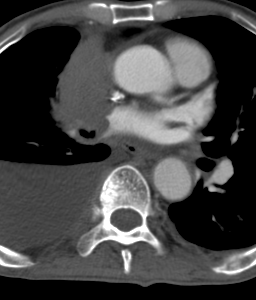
CT angiogram of the chest, axial slice.
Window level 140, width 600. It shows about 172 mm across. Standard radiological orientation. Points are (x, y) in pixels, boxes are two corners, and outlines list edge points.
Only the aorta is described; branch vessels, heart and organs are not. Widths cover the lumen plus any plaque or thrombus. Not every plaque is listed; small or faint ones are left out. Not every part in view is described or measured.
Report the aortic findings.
Ascending aorta (115, 45)-(170, 92): not aneurysmal, dissected or narrowed, about 32 mm wide, cut at a slant. Patent lumen: about 270 HU.
Descending thoracic aorta (154, 158)-(190, 199): not aneurysmal, dissected or narrowed, measuring 29 by 24 mm.